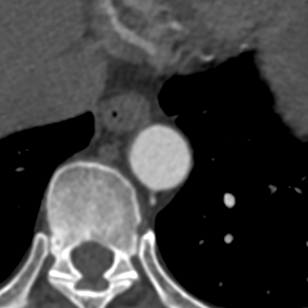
Axial CT angiography image of the chest.
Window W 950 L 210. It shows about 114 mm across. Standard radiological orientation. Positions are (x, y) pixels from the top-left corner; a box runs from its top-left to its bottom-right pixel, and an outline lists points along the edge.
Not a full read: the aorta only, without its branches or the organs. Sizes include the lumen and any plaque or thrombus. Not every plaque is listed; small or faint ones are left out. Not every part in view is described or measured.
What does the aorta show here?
Descending thoracic aorta: outline (153, 125) (177, 132) (190, 154) (188, 171) (171, 187) (147, 187) (134, 174) (129, 162) (129, 152) (136, 136)
- finding: no aneurysm, dissection or stenosis
- size: measuring 24 by 22 mm